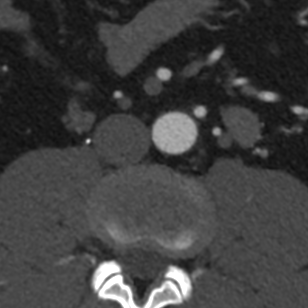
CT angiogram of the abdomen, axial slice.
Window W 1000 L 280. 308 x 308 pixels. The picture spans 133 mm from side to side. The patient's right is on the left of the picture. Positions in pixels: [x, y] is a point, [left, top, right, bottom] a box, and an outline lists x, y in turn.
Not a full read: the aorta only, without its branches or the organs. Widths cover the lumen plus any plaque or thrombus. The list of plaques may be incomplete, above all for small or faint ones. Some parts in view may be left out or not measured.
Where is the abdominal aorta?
[152, 113, 195, 151].
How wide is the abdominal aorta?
About 18 mm across.
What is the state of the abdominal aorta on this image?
Not aneurysmal, dissected or narrowed.
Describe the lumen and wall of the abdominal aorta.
Patent lumen: about 430 HU.